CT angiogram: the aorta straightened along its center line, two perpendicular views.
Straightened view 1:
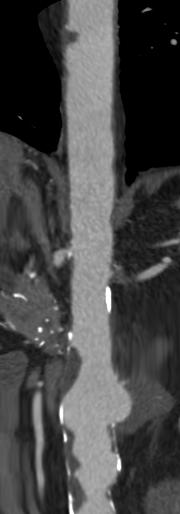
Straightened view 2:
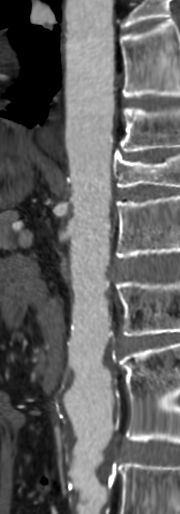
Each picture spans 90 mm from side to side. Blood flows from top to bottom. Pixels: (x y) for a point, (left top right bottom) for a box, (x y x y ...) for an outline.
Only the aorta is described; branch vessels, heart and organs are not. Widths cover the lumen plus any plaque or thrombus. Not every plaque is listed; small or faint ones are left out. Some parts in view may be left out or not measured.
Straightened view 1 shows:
Aorta from the descending thoracic part to the abdominal part: (66 0 120 350)
- finding: single lumen, without aneurysm or stenosis
- size: up to about 24 mm wide on this picture
- non-calcified plaque or thrombus: (72 36); (113 268)
- wall calcification: (70 253); (70 335); (108 299)
Abdominal aorta: (58 337 174 456)
- finding: aneurysmal
- size: greatest width here about 35 mm, over about 6 cm
- patent lumen: (94 402)
- non-calcified plaque or thrombus: (73 369); (149 398); (156 354)
- wall calcification: (61 413); (65 438)
Abdominal aorta: (65 450 120 513)
- finding: no dissection or stenosis seen; the true width is hard to judge on this cut
- size: only partly in this plane
- patent lumen: outline (79 452 114 455 114 466 118 472 115 480 107 487 109 492 105 494 115 513 76 513 85 500 83 488 74 475 81 465 76 457)
- non-calcified plaque or thrombus: (73 463); (76 489)
- wall calcification: (71 513); (111 504); (119 466)
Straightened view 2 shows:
Aorta from the descending thoracic part to the abdominal part: (63 0 114 349)
- finding: not aneurysmal, dissected or narrowed
- size: greatest width here about 24 mm
- non-calcified plaque or thrombus: (68 195)
- wall calcification: (72 327)
Abdominal aorta: (53 337 120 461)
- finding: aneurysmal
- size: only partly in this plane
- patent lumen: (90 404)
- non-calcified plaque or thrombus: (70 440); (108 360)
- wall calcification: (61 416); (113 356)
Abdominal aorta: (63 443 117 513)
- finding: single lumen, without dissection or stenosis; this cut does not show the true width
- size: only partly in this plane
- patent lumen: (86 482)
- non-calcified plaque or thrombus: (75 494); (103 469)
- wall calcification: (70 486); (111 480)
Conclusion:
Aneurysm of the abdominal aorta. Calcified and non-calcified wall material.